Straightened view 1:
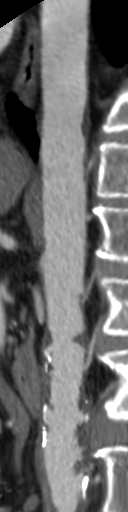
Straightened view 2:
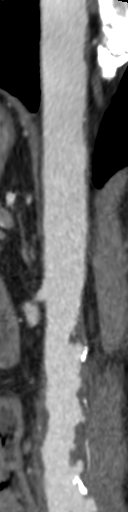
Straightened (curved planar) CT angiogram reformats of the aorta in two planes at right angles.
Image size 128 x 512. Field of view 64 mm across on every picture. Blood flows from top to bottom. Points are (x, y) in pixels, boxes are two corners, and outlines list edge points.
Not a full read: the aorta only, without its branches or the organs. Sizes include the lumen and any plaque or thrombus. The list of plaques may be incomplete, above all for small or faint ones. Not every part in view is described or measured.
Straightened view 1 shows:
Aorta from the descending thoracic part to the abdominal part (40, 0)-(88, 328): no aneurysm, dissection or stenosis, greatest width here about 22 mm. Non-calcified plaque or thrombus: (84, 126).
Abdominal aorta (38, 319)-(93, 511): narrowed lumen (stenosis), up to about 23 mm wide on this picture. Contrast-filled lumen: outline (79, 319) (83, 331) (72, 340) (84, 349) (77, 407) (86, 421) (76, 425) (77, 445) (82, 450) (73, 469) (80, 475) (81, 493) (74, 511) (58, 511) (51, 499) (43, 452) (50, 442) (47, 423) (52, 408) (49, 374) (53, 356) (47, 347) (53, 342) (50, 328), about 250 HU. Non-calcified plaque or thrombus: outline (47, 371) (50, 376) (48, 401) (43, 396) (44, 383) (48, 381) (45, 378); outline (42, 471) (46, 474) (50, 499) (57, 511) (45, 511) (43, 487) (39, 477); outline (81, 423) (86, 424) (86, 430) (82, 433) (88, 447) (87, 450) (90, 452) (87, 456) (91, 461) (85, 472) (80, 470) (76, 473) (74, 465) (82, 459) (83, 450) (78, 445) (76, 435) (77, 425). Wall calcification: (44, 443); (45, 408); (85, 482).
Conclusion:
Stenosis of the abdominal aorta. Calcified and non-calcified wall material.